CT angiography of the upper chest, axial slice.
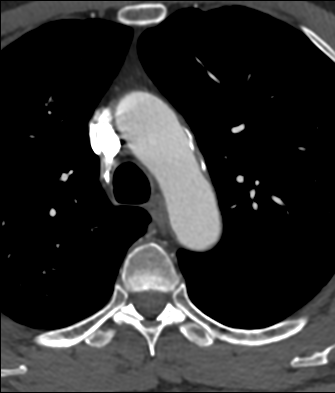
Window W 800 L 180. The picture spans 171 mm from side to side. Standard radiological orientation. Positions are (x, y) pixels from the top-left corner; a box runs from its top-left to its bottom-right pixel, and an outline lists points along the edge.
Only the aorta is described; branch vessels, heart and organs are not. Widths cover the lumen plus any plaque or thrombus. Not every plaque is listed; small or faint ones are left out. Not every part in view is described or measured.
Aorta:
Aortic arch outline (132, 92) (148, 93) (163, 102) (192, 133) (193, 154) (201, 156) (205, 160) (206, 169) (202, 176) (213, 193) (219, 221) (218, 236) (205, 248) (191, 248) (178, 239) (170, 223) (168, 207) (159, 181) (127, 146) (127, 140) (122, 137) (115, 123) (115, 108) (124, 96): not aneurysmal, dissected or narrowed, cut lengthwise, about 29 mm wide. Wall calcification: (191, 146); (203, 166).
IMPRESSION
No aneurysm, dissection or stenosis here. Atherosclerosis, with calcified plaque.